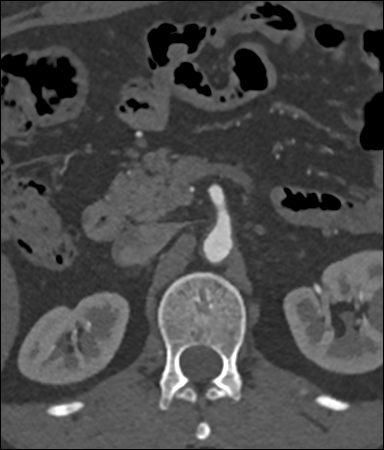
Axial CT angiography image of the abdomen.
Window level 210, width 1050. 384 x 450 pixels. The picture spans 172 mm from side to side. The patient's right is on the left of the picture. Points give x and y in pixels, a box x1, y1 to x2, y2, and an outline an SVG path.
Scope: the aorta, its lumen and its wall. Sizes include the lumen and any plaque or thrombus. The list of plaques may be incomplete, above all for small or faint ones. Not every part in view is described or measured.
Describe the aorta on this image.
Abdominal aorta x1=204 y1=228 x2=231 y2=261: normal, short axis about 12 mm (oblique cut).